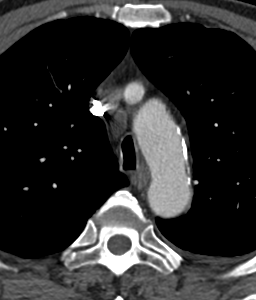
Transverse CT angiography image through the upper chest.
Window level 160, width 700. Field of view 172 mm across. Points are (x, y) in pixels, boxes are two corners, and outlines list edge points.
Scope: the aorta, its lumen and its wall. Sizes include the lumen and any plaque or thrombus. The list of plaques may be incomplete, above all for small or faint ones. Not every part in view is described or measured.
FINDINGS
Aortic arch outline (158, 106) (164, 108) (183, 136) (187, 151) (186, 159) (189, 165) (189, 198) (179, 212) (169, 216) (158, 214) (150, 205) (148, 191) (152, 182) (151, 170) (134, 131) (134, 119): no aneurysm, dissection or stenosis, seen along its length, about 28 mm in width. Contrast-filled lumen: about 280 HU. Wall calcification: (178, 130); (184, 149); (188, 179).
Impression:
No aneurysm, dissection or stenosis here. Atherosclerosis, with calcified plaque.